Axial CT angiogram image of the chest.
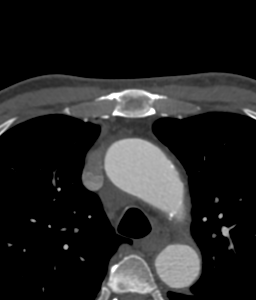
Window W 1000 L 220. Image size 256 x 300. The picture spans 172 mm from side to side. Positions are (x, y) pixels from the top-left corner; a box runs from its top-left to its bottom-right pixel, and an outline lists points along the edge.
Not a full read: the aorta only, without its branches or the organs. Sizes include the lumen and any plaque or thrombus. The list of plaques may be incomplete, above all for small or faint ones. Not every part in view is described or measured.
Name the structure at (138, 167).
Lumen of the ascending aorta.
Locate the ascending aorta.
(104, 138)-(183, 218).
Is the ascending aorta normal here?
Borderline in width, below aneurysm size; no dissection or stenosis.
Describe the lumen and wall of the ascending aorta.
Lumen: about 410 HU.
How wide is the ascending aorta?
Seen along its length, about 36 mm in width.
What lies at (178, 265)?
Lumen of the descending thoracic aorta.
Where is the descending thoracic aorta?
(155, 244)-(199, 287).
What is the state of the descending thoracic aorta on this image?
No aneurysm, dissection or stenosis.
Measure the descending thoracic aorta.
30 x 29 mm.
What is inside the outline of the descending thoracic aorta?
Lumen: about 370 HU.